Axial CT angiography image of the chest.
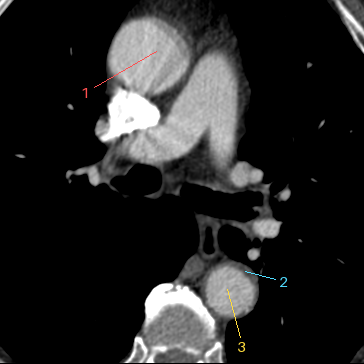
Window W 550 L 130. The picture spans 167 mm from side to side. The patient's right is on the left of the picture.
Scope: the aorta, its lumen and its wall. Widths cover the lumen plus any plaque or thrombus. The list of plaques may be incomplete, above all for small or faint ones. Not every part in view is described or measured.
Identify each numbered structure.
1. Lumen of the ascending aorta.
2. Non-calcified plaque or thrombus in the descending aorta.
3. Lumen of the descending aorta.
No aneurysm, dissection or stenosis here. Atherosclerosis, with non-calcified plaque or thrombus.